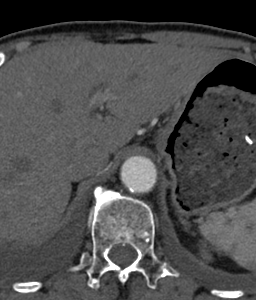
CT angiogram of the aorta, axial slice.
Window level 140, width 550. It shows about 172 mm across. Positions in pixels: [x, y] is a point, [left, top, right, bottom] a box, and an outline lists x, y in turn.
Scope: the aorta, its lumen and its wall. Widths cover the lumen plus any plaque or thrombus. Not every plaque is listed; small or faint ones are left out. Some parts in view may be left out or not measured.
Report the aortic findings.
Aorta outline [132, 157, 147, 159, 152, 164, 155, 170, 155, 176, 154, 182, 148, 189, 143, 191, 129, 191, 122, 185, 121, 178, 123, 165]: single lumen, without aneurysm or stenosis, measuring 24 by 23 mm. Wall calcification: [131, 189], along the right posterior wall.